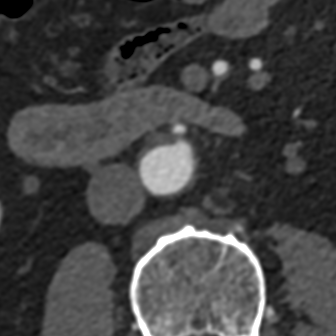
Transverse CT angiography image through the abdomen.
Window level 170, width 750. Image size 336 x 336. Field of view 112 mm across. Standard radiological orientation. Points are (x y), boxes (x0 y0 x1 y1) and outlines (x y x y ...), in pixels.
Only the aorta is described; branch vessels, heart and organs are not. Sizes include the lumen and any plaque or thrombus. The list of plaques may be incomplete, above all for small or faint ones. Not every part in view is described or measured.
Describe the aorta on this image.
Abdominal aorta: (139 133 196 194)
- finding: single lumen, without aneurysm or stenosis
- size: diameter about 20 mm
- contrast-filled lumen: (166 169)
- non-calcified plaque or thrombus: outline (159 133 176 133 178 140 155 146 142 154 143 145), on the anterior side